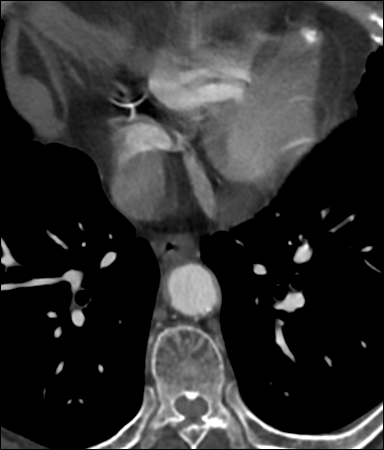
CT angiography of the chest, axial slice.
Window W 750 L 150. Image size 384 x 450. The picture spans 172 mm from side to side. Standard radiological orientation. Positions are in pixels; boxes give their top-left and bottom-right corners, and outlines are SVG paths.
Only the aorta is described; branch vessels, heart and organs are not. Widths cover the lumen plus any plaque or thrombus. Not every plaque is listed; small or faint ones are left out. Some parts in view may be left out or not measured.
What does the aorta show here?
Descending thoracic aorta x1=168 y1=266 x2=215 y2=315: single lumen, without aneurysm or stenosis, short axis about 20 mm (oblique cut).